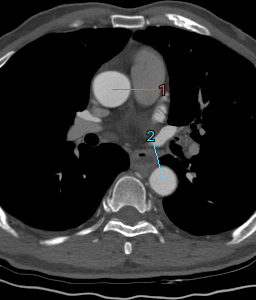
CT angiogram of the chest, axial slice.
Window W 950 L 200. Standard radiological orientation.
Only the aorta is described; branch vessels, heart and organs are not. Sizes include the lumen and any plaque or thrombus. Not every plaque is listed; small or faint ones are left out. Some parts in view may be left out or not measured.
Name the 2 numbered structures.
1. Patent lumen of the proximal ascending aorta.
2. Patent lumen of the descending thoracic aorta.
No aneurysm, dissection or stenosis here.